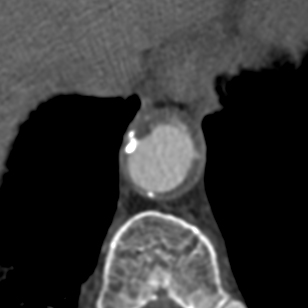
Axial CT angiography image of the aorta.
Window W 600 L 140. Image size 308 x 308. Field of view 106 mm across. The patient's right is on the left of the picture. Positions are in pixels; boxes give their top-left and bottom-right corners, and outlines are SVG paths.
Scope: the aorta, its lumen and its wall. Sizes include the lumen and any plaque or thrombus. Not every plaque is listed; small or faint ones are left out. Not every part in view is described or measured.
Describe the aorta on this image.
[{"segment": "aorta", "location": "x1=121 y1=109 x2=202 y2=196", "finding": "wider than usual", "size": "diameter about 29 mm", "contrast-filled lumen": "(x=162, y=159), near 230 HU", "non-calcified wall material": "(x=157, y=118), along the anterior wall; (x=192, y=171), on the left posterior side", "wall calcification": "(x=130, y=147), along the right wall"}]